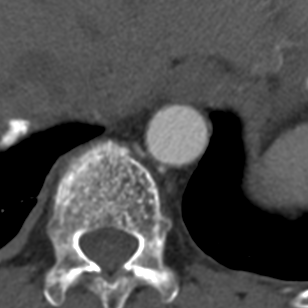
Axial CT angiography image of the aorta.
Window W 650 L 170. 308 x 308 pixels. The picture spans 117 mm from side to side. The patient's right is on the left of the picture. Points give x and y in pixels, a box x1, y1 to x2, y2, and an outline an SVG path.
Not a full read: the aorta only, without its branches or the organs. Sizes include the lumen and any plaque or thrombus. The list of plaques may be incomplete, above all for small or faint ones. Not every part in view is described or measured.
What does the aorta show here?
Aorta x1=147 y1=106 x2=206 y2=164: not aneurysmal, dissected or narrowed, about 23 mm across.